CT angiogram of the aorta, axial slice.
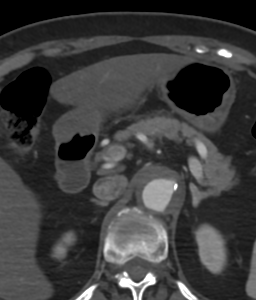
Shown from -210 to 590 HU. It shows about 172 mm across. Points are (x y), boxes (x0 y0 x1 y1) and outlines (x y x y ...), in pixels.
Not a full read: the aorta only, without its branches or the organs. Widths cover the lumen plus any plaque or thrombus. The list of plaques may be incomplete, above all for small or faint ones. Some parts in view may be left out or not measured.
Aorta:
Aorta (136 168 182 213): non-enhancing wall thickening beside a narrowed lumen, about 32 mm across. Lumen: outline (156 179 169 180 171 185 170 198 162 210 156 210 146 206 143 199 145 187 148 183), 40% of the cross-section, about 310 HU. Wall thickening: (150 175), nearly circumferential. Calcified plaque: (175 186), along the left wall.
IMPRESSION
Non-enhancing wall thickening of the aorta. Aortic wall calcification.